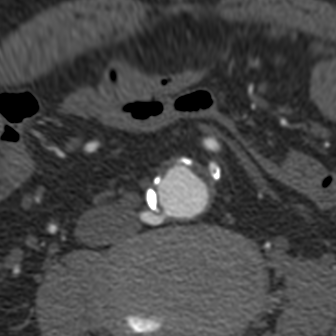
Axial CT angiography image of the abdomen.
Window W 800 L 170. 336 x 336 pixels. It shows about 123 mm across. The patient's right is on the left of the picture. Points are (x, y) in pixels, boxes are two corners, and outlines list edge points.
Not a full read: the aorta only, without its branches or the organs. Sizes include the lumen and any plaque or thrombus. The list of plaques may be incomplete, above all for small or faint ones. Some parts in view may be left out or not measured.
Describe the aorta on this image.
Abdominal aorta: outline (173, 158) (192, 158) (218, 173) (214, 201) (203, 216) (192, 221) (165, 218) (147, 204) (147, 192) (157, 169)
- finding: no aneurysm, dissection or stenosis
- size: about 25 mm across
- contrast-filled lumen: outline (176, 165) (184, 165) (205, 184) (207, 190) (207, 202) (191, 217) (166, 216) (158, 205) (160, 180), near 320 HU
- non-calcified plaque or thrombus: outline (174, 158) (184, 158) (186, 162) (176, 164) (163, 177) (156, 174) (162, 164), on the right anterior side; outline (190, 158) (209, 170) (214, 182) (212, 201) (208, 199) (206, 184) (188, 168), along the left anterior wall
- wall calcification: (152, 201), along the right wall; (217, 175), on the left anterior side